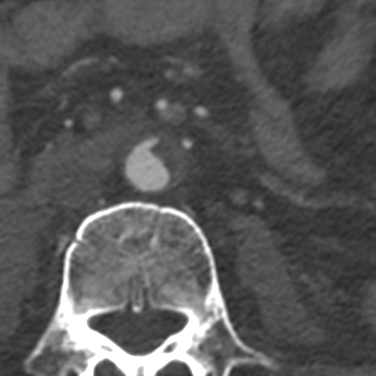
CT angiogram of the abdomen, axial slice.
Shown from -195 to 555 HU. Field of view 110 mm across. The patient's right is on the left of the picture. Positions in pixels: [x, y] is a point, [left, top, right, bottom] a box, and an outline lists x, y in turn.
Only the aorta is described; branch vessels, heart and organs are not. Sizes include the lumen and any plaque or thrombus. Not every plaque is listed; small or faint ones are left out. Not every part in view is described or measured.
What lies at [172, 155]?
Non-calcified plaque or thrombus in the abdominal aorta.
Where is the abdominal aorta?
[126, 133, 187, 194].
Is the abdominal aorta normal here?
Not aneurysmal, dissected or narrowed.
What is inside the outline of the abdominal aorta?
Contrast-filled lumen: outline [152, 137, 157, 142, 150, 152, 166, 168, 168, 182, 161, 189, 142, 191, 126, 177, 126, 158, 140, 142], on the right posterior side. Non-calcified plaque or thrombus: outline [158, 133, 170, 135, 187, 156, 184, 177, 170, 191, 164, 189, 169, 172, 151, 152, 158, 142], along the left wall.
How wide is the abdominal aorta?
Measuring 18 by 18 mm.